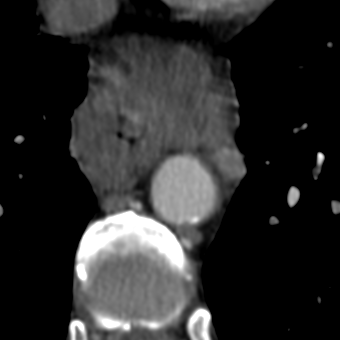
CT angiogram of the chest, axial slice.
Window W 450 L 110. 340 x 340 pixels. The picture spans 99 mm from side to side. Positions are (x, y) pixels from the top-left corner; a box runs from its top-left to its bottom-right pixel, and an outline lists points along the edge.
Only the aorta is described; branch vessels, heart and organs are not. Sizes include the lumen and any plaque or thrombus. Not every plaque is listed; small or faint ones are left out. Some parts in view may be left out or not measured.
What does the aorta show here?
Descending thoracic aorta (156, 157)-(212, 225): not aneurysmal, dissected or narrowed, measuring 20 by 17 mm. Calcified plaque: (195, 219), along the posterior wall.